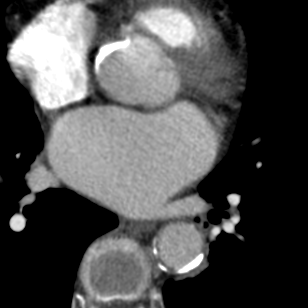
Transverse CT angiogram image through the chest.
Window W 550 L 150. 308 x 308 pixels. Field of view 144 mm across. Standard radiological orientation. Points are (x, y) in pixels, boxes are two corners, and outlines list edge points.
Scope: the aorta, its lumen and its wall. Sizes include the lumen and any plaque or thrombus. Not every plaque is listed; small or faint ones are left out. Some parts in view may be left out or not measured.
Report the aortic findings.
Proximal ascending aorta (95, 35)-(179, 103): single lumen, without dissection or stenosis; this cut does not show the true width, short axis about 31 mm (oblique cut). Contrast-filled lumen: near 240 HU. Calcified plaque: (111, 48), on the right anterior side.
Descending thoracic aorta (151, 223)-(206, 273): no aneurysm, dissection or stenosis, 27 x 24 mm. Contrast-filled lumen: outline (181, 223) (188, 224) (200, 234) (202, 239) (200, 251) (187, 262) (168, 266) (167, 262) (158, 255) (160, 250) (158, 239) (167, 226). Calcified plaque: (162, 267), on the right posterior side; (195, 263), on the left posterior side.